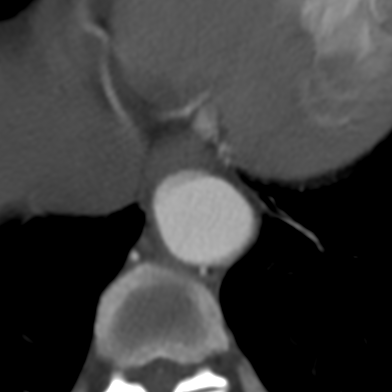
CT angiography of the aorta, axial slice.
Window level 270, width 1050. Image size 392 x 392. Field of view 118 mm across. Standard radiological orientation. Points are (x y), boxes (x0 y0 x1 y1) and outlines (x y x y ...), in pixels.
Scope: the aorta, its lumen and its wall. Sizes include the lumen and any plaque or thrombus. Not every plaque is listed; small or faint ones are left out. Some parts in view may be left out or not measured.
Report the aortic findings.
Aorta (157 175 249 261): not aneurysmal, dissected or narrowed, about 27 mm across.